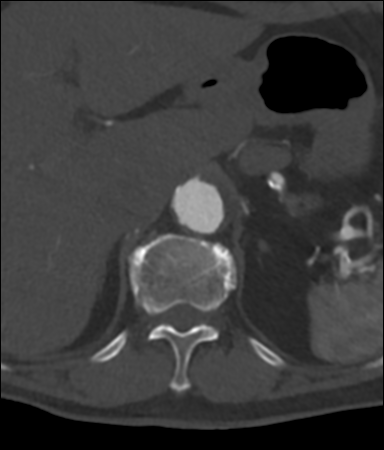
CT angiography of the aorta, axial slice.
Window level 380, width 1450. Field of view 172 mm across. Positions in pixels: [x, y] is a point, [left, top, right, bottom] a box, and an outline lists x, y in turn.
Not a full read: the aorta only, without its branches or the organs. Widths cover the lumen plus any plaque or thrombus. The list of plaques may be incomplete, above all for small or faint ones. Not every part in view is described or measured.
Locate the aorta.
Outline [190, 179, 211, 185, 221, 200, 222, 218, 212, 231, 198, 231, 183, 224, 174, 207, 167, 202, 168, 189, 171, 186, 182, 186].
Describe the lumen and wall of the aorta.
Contrast-filled lumen: about 600 HU.
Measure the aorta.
About 21 mm wide, cut at a slant.
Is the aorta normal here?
Single lumen, without aneurysm or stenosis.